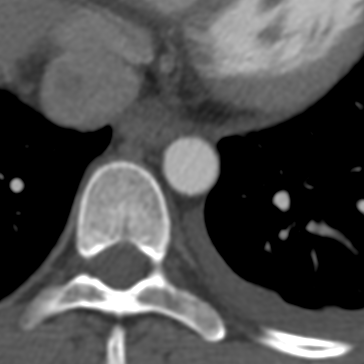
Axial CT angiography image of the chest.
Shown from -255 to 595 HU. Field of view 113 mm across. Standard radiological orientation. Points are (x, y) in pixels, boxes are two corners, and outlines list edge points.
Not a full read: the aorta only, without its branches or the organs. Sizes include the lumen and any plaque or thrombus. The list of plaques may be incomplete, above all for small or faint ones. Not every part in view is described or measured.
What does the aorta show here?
Descending aorta (166, 139)-(217, 189): unremarkable, 16 x 16 mm. Patent lumen: about 320 HU.